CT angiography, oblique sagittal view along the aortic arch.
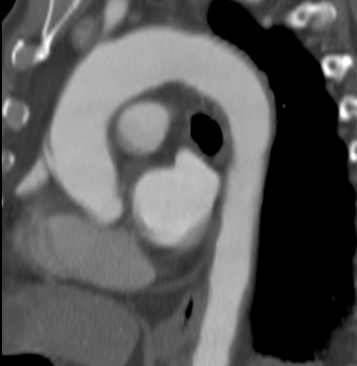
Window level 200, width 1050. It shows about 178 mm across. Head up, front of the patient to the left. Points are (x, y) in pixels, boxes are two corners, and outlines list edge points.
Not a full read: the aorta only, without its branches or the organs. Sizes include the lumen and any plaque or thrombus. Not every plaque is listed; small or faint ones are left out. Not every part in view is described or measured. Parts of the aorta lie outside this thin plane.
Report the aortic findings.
Aorta from the ascending part to the descending thoracic part: outline (135, 28) (200, 28) (225, 40) (263, 73) (273, 98) (253, 274) (229, 365) (188, 361) (201, 333) (206, 274) (215, 259) (228, 160) (235, 154) (216, 105) (185, 92) (178, 79) (122, 102) (105, 126) (116, 197) (72, 197) (46, 161) (54, 113) (81, 50)
- finding: single lumen, without aneurysm or stenosis
- size: greatest width here about 32 mm
- non-calcified wall material: (242, 307); (256, 220); (264, 82)